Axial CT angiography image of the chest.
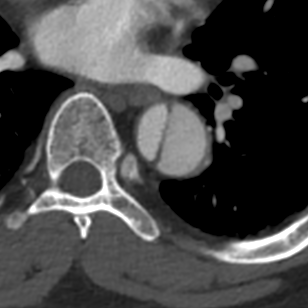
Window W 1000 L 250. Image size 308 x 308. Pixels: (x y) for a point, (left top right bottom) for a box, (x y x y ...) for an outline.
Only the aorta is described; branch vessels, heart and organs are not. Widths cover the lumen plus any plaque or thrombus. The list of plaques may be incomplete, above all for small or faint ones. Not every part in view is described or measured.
Aorta:
Descending aorta outline (155 103 179 103 200 119 207 148 193 171 181 176 163 173 153 160 148 160 139 151 136 143 139 119): dissection. True lumen: (154 127), along the right anterior wall. False lumen: outline (177 103 191 110 200 119 207 140 202 160 193 171 181 176 163 173 156 166 168 139), along the left posterior wall, about 350 HU.
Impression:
Dissection of the descending aorta.